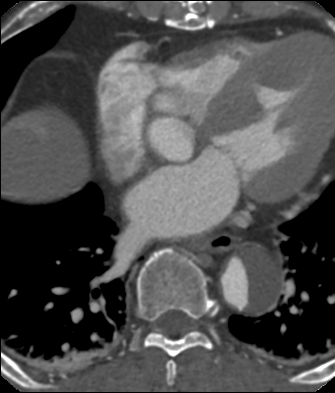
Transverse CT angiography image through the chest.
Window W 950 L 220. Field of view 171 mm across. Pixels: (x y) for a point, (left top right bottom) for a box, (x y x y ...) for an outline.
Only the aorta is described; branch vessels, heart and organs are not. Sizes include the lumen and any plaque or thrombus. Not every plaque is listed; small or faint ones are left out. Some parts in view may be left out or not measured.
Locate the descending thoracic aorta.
(220 250 283 313).
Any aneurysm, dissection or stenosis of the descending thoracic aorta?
Non-enhancing thickening of the wall that narrows the lumen.
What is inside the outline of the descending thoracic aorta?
Contrast-filled lumen: (235 284), on the right side, 30% of the cross-section. Wall thickening: outline (248 250 256 250 273 258 281 269 283 278 279 298 265 311 256 313 242 311 248 302 248 280 245 267 236 254), along the left wall.
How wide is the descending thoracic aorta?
About 33 mm across.